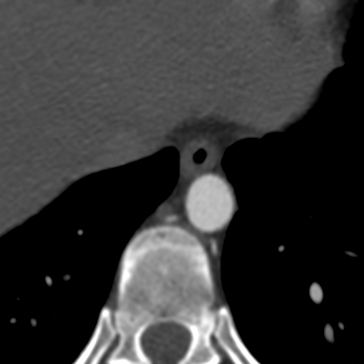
CT angiography of the chest, axial slice.
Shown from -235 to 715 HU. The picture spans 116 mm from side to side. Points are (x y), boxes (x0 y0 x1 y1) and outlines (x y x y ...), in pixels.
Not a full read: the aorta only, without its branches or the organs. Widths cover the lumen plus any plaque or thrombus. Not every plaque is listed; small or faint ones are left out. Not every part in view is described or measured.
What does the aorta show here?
[{"segment": "descending thoracic aorta", "location": "(188 178 229 228)", "finding": "unremarkable", "size": "measuring 17 by 13 mm"}]